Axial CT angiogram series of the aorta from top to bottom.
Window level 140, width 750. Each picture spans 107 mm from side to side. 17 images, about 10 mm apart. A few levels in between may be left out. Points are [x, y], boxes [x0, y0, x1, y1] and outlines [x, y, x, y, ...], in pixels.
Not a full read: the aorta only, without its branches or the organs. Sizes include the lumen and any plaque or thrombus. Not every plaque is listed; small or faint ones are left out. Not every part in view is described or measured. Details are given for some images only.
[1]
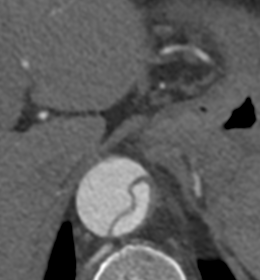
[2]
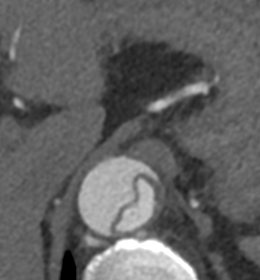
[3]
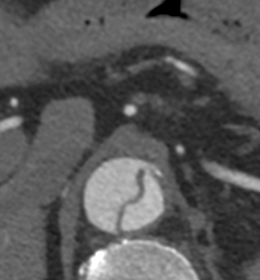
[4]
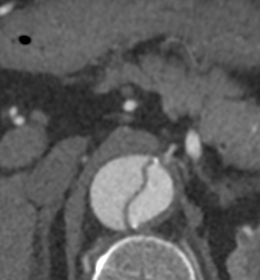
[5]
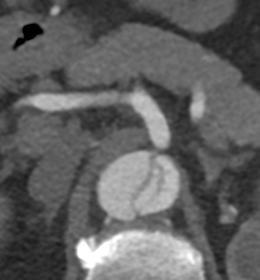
Image 4. Aorta outline [128, 157, 158, 159, 171, 180, 171, 198, 163, 210, 138, 225, 115, 228, 105, 223, 95, 212, 92, 205, 92, 185, 105, 165]: dissection, 34 x 28 mm. True lumen: [155, 196], on the left side. False lumen: [115, 185], on the right side, near 280 HU.
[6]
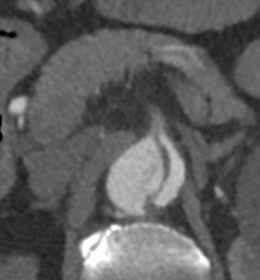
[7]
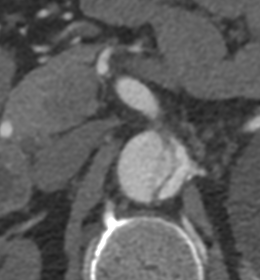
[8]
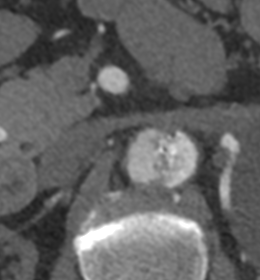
Image 8. Abdominal aorta outline [146, 133, 156, 133, 163, 138, 182, 133, 192, 143, 195, 164, 181, 182, 167, 184, 159, 177, 134, 179, 131, 176, 131, 149]: dissected, with a true and a false lumen, measuring 29 by 21 mm. True lumen: [186, 154], on the left side. False lumen: [141, 169], on the right side, near 250 HU.
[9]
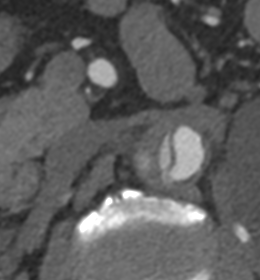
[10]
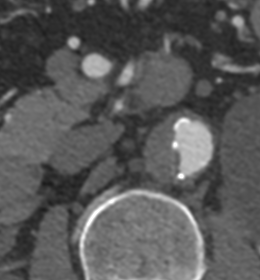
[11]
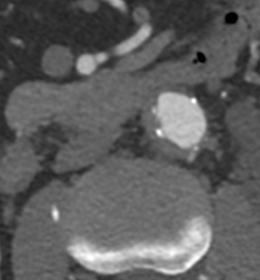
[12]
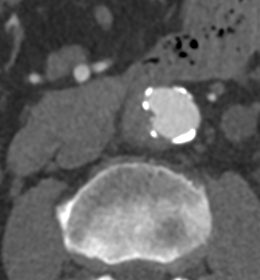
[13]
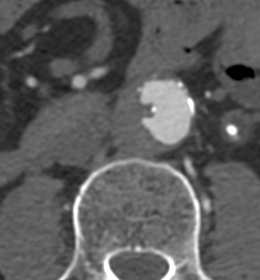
Image 10. Abdominal aorta outline [181, 111, 195, 113, 208, 124, 212, 133, 212, 149, 207, 162, 193, 171, 185, 181, 167, 181, 147, 164, 147, 141, 157, 126]: dissected segment, 31 x 25 mm. True lumen: [194, 144], along the left wall. Non-calcified plaque or thrombus: [162, 160], along the right wall. Calcified plaque: [175, 144]; [181, 176], along the posterior wall; [183, 120], along the anterior wall.
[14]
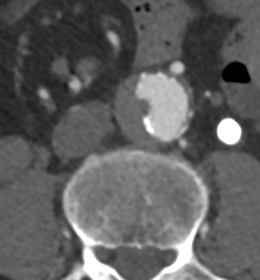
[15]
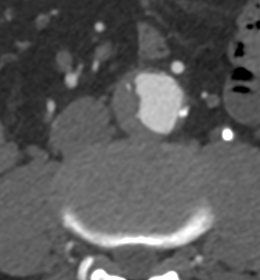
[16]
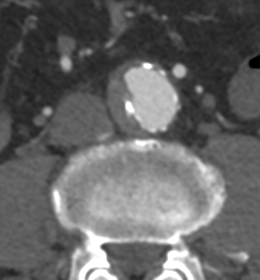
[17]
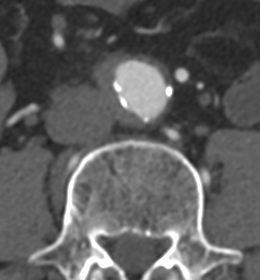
Image 16. Abdominal aorta outline [136, 61, 158, 66, 168, 74, 176, 89, 176, 110, 169, 122, 158, 130, 128, 130, 115, 120, 106, 105, 105, 92, 110, 77, 121, 66]: dissected segment, 30 x 29 mm. True lumen: [153, 99], along the left wall. Non-calcified plaque or thrombus: [116, 90], along the right wall. Calcified plaque: [128, 106], along the right posterior wall; [147, 65], along the anterior wall; [175, 98], along the left wall.
IMPRESSION
Dissection of the aorta, seen from images 1 to 17, widest on image 2 (short axis about 30 mm). Aortic wall calcification.